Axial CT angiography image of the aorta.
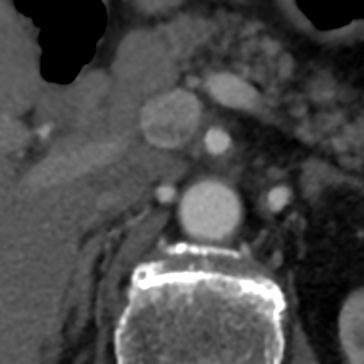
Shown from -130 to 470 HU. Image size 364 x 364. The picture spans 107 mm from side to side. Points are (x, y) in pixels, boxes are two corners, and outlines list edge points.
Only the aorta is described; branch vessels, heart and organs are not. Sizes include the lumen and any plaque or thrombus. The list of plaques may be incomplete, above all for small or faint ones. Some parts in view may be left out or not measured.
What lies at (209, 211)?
Contrast-filled lumen of the aorta.
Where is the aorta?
(180, 180)-(239, 241).
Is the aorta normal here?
Single lumen, without aneurysm or stenosis.
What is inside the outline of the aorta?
Contrast-filled lumen: near 250 HU.
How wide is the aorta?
Measuring 18 by 18 mm.